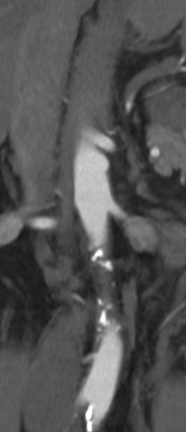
CT angiogram of the abdomen, coronal view.
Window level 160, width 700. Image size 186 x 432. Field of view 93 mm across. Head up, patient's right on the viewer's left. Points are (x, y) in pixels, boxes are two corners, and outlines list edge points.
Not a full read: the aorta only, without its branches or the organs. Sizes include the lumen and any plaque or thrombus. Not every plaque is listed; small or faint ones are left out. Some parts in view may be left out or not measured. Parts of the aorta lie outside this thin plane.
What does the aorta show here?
Abdominal aorta (74, 132)-(113, 266): no aneurysm, dissection or stenosis, up to about 17 mm wide on this picture. Non-calcified plaque or thrombus: (106, 244), near 90 HU. Calcified plaque: (99, 253).
Abdominal aorta (82, 318)-(120, 390): single lumen, without aneurysm or stenosis, only partly in this plane. Non-calcified plaque or thrombus: (97, 345). Calcified plaque: (103, 318).